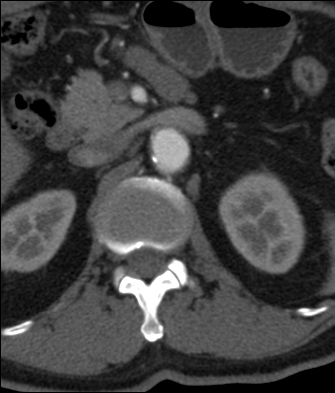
CT angiogram of the aorta, axial slice.
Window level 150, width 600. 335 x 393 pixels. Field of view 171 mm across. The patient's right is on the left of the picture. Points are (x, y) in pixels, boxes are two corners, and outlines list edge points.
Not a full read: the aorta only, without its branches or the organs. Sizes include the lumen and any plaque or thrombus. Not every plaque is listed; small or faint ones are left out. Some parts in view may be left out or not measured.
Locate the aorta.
Outline (167, 128) (175, 130) (189, 148) (188, 164) (178, 172) (164, 172) (152, 160) (151, 134) (153, 131).
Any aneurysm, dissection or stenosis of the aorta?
Single lumen, without aneurysm or stenosis.
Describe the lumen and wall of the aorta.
Contrast-filled lumen: near 270 HU. Wall calcification: (154, 159), on the right posterior side.
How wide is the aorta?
About 19 mm wide, cut at a slant.